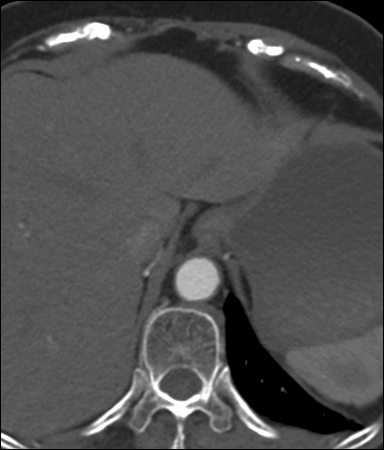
Transverse CT angiography image through the aorta.
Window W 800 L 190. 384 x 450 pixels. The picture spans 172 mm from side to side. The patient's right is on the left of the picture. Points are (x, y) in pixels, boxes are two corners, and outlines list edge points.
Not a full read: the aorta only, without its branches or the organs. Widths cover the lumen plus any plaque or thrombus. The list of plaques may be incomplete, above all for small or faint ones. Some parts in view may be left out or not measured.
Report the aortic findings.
Aorta: (177, 260)-(219, 299)
- finding: not aneurysmal, dissected or narrowed
- size: diameter about 18 mm